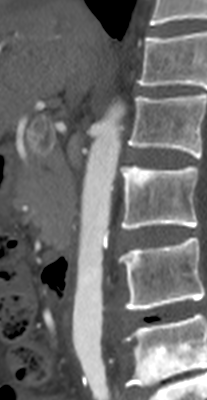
CT angiogram of the abdomen, sagittal view.
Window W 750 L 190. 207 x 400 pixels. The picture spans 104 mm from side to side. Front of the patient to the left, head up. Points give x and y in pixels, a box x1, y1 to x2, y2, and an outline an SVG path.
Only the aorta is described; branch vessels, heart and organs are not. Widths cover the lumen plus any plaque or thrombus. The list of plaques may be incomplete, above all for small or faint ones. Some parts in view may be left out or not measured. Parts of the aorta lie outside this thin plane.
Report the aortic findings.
Abdominal aorta outline M115 104H121L123 111L117 120L120 147L110 192L108 244L101 249L107 254L100 284L103 312L107 313L102 316L104 331L99 338L104 370H83L73 342L72 321L84 180L97 139L91 128Z: not aneurysmal, dissected or narrowed, cut off-center by this plane. Non-calcified wall material: (x=105, y=256). Calcified plaque: (x=105, y=243).